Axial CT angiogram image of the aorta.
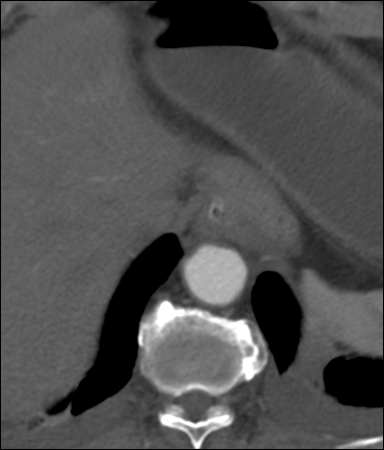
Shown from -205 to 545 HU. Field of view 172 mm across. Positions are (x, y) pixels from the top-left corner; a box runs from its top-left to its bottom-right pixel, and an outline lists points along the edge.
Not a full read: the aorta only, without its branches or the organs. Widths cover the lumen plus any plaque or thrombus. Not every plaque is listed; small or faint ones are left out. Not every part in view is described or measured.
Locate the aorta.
(185, 246)-(246, 303).
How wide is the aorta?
About 27 mm across.
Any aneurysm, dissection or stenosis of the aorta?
No aneurysm, dissection or stenosis.
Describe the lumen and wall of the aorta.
Patent lumen: about 310 HU.